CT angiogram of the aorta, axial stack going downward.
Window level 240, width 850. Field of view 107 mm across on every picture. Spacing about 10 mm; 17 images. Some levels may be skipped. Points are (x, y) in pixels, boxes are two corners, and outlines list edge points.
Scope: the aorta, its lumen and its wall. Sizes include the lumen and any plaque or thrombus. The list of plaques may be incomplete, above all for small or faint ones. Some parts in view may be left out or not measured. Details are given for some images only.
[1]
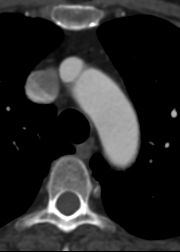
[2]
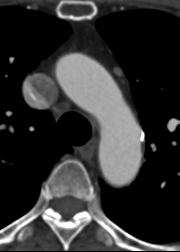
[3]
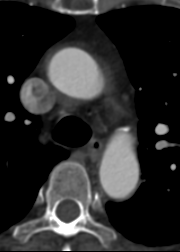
Image 2. Aortic arch outline (73, 53) (82, 54) (94, 60) (110, 75) (117, 85) (124, 103) (128, 106) (140, 128) (139, 165) (137, 171) (128, 182) (115, 184) (104, 175) (99, 161) (101, 125) (95, 115) (77, 104) (64, 91) (57, 79) (57, 63) (65, 55): single lumen, without aneurysm or stenosis, seen along its length, about 26 mm in width.
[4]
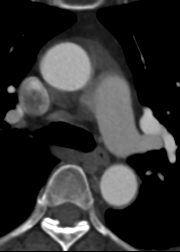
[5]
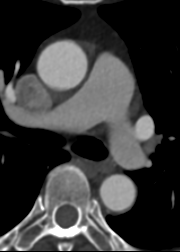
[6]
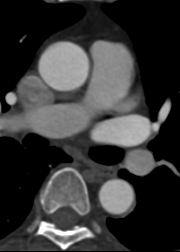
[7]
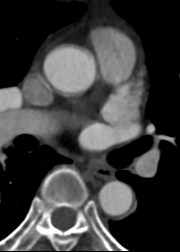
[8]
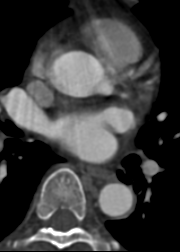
Image 7. Proximal ascending aorta (44, 46)-(95, 93): single lumen, without aneurysm or stenosis, about 30 mm across. Descending thoracic aorta (99, 181)-(131, 215): single lumen, without aneurysm or stenosis, about 20 mm across.
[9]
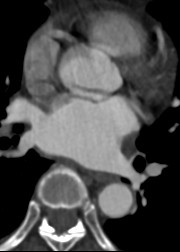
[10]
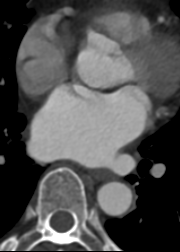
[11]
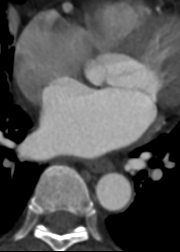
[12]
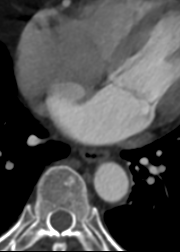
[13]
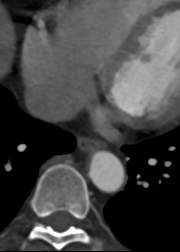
Image 13. Descending thoracic aorta (89, 151)-(123, 191): single lumen, without aneurysm or stenosis, about 20 mm wide, cut at a slant.
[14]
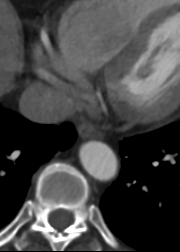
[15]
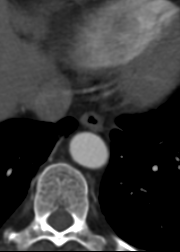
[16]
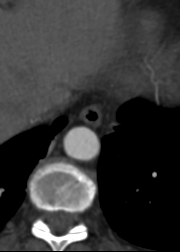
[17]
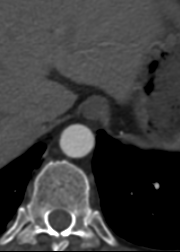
Image 15. Descending thoracic aorta (70, 132)-(106, 167): single lumen, without aneurysm or stenosis, short axis about 20 mm (oblique cut).
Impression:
No aneurysm, dissection or stenosis on these images.